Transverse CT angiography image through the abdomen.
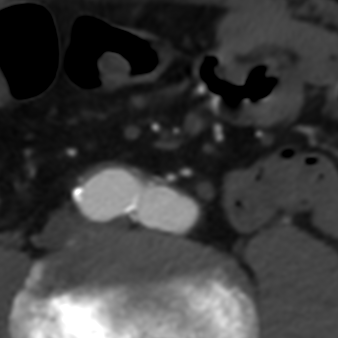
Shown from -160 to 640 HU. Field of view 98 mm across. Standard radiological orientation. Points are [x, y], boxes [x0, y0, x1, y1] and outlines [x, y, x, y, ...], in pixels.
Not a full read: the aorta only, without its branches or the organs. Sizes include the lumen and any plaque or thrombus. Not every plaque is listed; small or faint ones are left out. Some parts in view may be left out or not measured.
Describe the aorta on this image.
Abdominal aorta [74, 167, 195, 235]: no dissection or stenosis seen; the true width is hard to judge on this cut, short axis about 15 mm, close to where it divides. Wall calcification: [77, 191].